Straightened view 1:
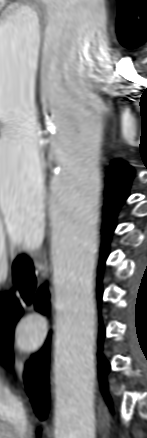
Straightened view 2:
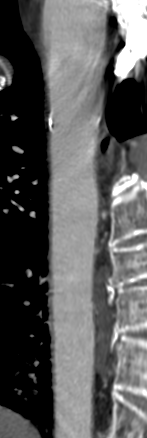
Straightened (curved planar) CT angiogram reformats of the aorta in two planes at right angles.
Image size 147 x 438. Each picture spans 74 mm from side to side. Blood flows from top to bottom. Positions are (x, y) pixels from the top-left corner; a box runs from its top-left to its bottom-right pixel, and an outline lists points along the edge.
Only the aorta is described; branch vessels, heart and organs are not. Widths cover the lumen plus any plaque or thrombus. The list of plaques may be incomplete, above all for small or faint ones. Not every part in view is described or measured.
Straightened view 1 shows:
Aorta from the ascending part to the descending thoracic part (39, 0)-(121, 437): slightly wide in the ascending part (borderline), with no dissection or stenosis, greatest width here about 36 mm. Calcified plaque: (51, 128); (57, 170).
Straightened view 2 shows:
Aorta from the ascending part to the descending thoracic part (43, 0)-(108, 437): no aneurysm, dissection or stenosis, greatest width here about 30 mm. Calcified plaque: (50, 122); (98, 120).
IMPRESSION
Borderline calibre of the ascending aorta. Atherosclerosis, with calcified plaque.